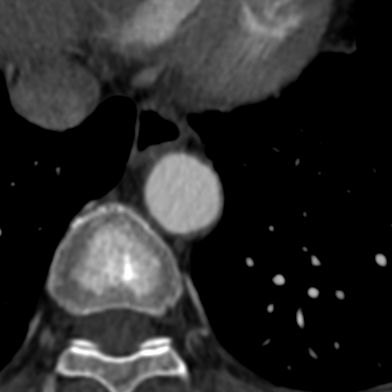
Transverse CT angiography image through the chest.
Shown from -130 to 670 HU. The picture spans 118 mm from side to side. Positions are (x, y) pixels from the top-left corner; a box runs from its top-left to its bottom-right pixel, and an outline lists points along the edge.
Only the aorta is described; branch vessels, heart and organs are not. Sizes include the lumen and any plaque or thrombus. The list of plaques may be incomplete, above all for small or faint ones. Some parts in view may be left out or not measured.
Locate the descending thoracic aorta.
(145, 153)-(220, 232).
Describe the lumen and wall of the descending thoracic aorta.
Lumen: about 390 HU.
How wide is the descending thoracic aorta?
24 x 22 mm.
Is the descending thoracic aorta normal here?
Not aneurysmal, dissected or narrowed.